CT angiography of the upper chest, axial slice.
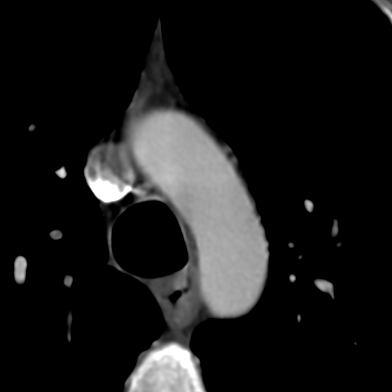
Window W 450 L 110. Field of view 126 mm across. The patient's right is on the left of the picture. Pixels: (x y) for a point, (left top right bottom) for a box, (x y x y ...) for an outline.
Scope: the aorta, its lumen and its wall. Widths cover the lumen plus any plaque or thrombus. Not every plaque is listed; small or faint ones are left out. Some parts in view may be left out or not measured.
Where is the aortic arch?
Outline (155 114 184 116 214 144 230 164 262 232 262 241 266 244 262 279 253 301 238 314 221 316 206 301 200 280 200 248 190 218 137 161 133 150 135 134).
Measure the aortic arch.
Cut lengthwise, about 22 mm wide.
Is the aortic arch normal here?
No aneurysm, dissection or stenosis.
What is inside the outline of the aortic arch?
Patent lumen: about 180 HU.